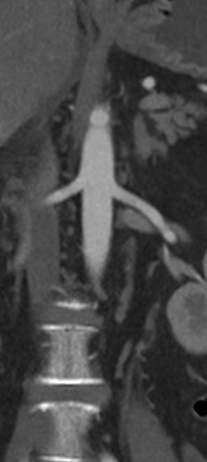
Coronal CT angiogram reformat of the abdominal aorta.
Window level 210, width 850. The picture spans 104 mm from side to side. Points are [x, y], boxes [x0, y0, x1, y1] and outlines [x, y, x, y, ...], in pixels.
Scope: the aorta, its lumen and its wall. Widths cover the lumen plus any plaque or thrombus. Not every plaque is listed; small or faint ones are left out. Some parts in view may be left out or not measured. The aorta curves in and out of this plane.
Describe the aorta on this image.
Aorta from the diaphragm to the abdominal part outline [96, 110, 103, 111, 107, 117, 103, 128, 106, 130, 110, 145, 112, 178, 117, 190, 109, 197, 109, 234, 106, 249, 99, 264, 92, 264, 85, 245, 85, 190, 79, 185, 79, 177, 82, 173, 86, 140, 93, 126, 93, 112]: single lumen, without aneurysm or stenosis, greatest width here about 16 mm.